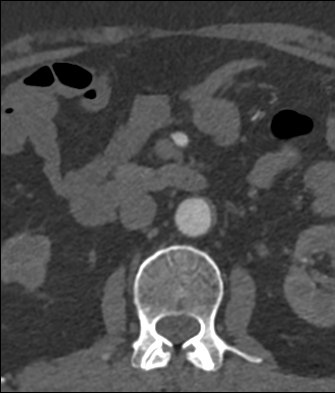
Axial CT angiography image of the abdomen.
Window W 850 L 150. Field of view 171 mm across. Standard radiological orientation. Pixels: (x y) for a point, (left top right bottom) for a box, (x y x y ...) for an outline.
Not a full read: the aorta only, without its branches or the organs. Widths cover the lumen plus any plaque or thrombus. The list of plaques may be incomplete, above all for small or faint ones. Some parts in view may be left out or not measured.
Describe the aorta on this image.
Abdominal aorta (176 198 216 235): not aneurysmal, dissected or narrowed, measuring 22 by 19 mm. Non-calcified plaque or thrombus: outline (205 198 211 200 216 208 216 221 211 228 209 227 211 214), on the left side, about 40 HU.